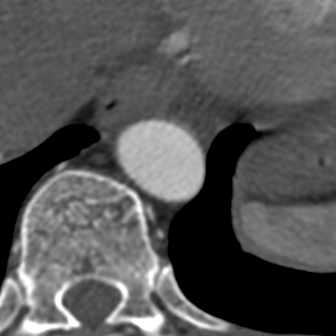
CT angiography of the aorta, axial slice.
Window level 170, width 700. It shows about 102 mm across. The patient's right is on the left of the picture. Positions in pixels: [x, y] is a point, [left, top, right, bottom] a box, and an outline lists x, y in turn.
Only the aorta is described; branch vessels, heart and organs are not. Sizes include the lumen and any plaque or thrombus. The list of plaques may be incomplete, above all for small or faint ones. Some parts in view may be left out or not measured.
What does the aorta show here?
[{"segment": "aorta", "location": "[118, 120, 203, 201]", "finding": "no aneurysm, dissection or stenosis", "size": "short axis about 23 mm (oblique cut)"}]